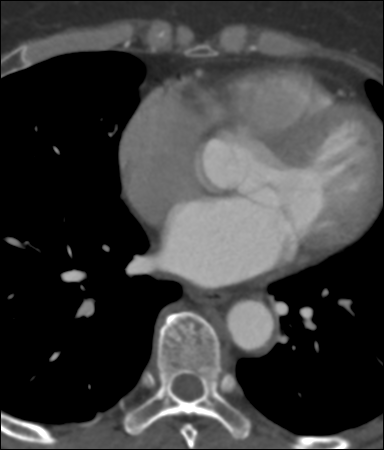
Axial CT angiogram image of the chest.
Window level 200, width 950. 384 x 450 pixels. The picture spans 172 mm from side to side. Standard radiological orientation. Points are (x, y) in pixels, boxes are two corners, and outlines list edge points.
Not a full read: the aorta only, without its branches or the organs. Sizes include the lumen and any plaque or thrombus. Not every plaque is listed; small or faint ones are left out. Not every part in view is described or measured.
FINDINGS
Descending thoracic aorta (228, 302)-(272, 348): no aneurysm, dissection or stenosis, diameter about 20 mm.
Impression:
No aneurysm, dissection or stenosis here.